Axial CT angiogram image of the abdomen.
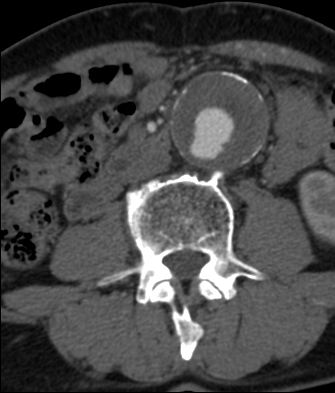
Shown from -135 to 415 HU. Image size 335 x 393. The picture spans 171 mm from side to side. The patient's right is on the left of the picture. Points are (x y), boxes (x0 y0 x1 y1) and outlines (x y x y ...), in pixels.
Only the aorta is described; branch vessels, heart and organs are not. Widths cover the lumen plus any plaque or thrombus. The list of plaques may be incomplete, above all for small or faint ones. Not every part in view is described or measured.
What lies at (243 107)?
Non-calcified plaque or thrombus in the abdominal aorta.
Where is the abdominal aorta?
Outline (214 72 234 73 247 79 261 93 268 111 268 126 257 152 251 158 227 168 206 167 189 158 179 146 173 130 174 109 182 93 199 77).
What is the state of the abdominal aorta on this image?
Aneurysmal dilatation.
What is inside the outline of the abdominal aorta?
Patent lumen: outline (206 109 223 111 232 123 228 139 220 145 222 149 213 158 196 156 191 152 197 128 195 121 199 113), on the right posterior side. Non-calcified plaque or thrombus: (243 107), nearly circumferential, about 40 HU.
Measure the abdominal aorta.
Diameter about 49 mm.